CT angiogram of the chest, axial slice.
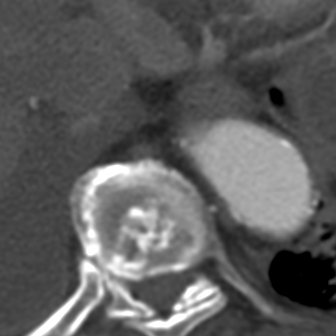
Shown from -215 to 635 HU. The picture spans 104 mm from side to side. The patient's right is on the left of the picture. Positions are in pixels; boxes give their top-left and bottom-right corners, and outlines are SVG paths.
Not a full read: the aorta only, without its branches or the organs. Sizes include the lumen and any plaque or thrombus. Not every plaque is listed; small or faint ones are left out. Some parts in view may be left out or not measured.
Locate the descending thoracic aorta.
x1=195 y1=121 x2=313 y2=230.
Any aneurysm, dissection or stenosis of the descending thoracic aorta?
Not aneurysmal, dissected or narrowed.
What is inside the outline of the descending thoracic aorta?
Lumen: near 340 HU. Calcified plaque: (x=284, y=143), along the left anterior wall.
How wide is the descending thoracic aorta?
About 27 mm wide, cut at a slant.